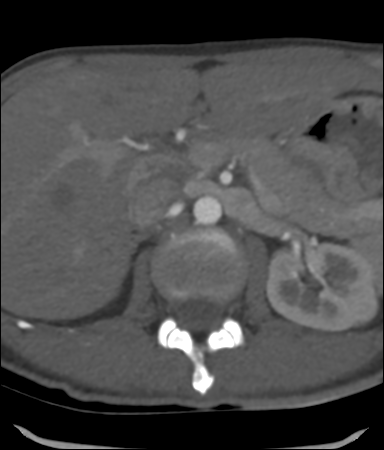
CT angiography of the abdomen, axial slice.
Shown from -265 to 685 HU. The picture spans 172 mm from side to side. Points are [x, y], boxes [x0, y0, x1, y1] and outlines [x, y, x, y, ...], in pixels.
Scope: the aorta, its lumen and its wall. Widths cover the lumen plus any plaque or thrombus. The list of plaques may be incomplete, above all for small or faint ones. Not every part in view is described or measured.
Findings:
Abdominal aorta [195, 197, 219, 222]: unremarkable, 12 x 11 mm. Lumen: about 380 HU.
IMPRESSION
Normal aorta here.